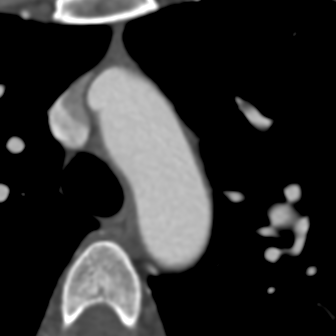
Transverse CT angiography image through the upper chest.
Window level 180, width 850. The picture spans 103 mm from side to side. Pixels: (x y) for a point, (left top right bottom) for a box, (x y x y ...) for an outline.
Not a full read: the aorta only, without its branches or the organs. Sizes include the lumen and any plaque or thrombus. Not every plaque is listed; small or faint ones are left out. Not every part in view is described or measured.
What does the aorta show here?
Aortic arch outline (111 68 137 76 162 96 197 166 208 199 208 229 199 253 186 264 164 264 148 250 139 228 135 193 104 143 100 115 89 104 93 81): unremarkable, seen along its length, about 22 mm in width. Contrast-filled lumen: about 380 HU.